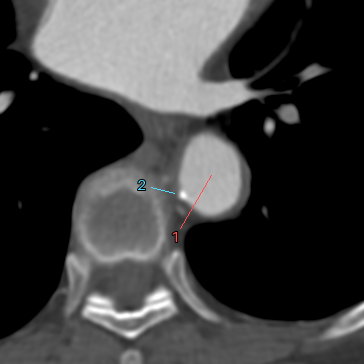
CT angiography of the chest, axial slice.
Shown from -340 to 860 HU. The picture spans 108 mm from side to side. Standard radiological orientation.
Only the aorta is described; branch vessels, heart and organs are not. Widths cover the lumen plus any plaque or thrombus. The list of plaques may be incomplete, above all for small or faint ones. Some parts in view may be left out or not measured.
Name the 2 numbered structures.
1. Lumen of the descending aorta.
2. Wall calcification in the descending aorta.
No aneurysm, dissection or stenosis here. Atherosclerosis, with calcified plaque.